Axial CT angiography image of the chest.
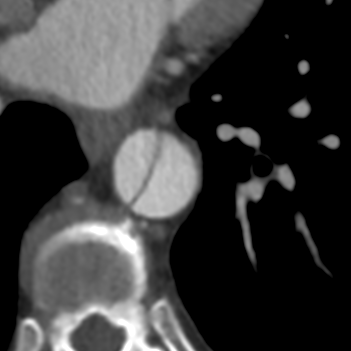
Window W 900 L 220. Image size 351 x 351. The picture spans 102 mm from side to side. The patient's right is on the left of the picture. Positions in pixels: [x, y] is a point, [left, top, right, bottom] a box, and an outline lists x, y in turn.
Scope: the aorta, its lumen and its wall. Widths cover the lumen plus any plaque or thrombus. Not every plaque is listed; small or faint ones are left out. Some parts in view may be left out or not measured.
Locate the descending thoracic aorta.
Outline [138, 129, 170, 133, 196, 161, 199, 182, 192, 198, 177, 213, 165, 218, 138, 215, 115, 190, 115, 154, 121, 141].
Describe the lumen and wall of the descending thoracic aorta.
True lumen: [137, 155], on the right anterior side, near 410 HU. False lumen: outline [172, 137, 196, 161, 196, 190, 173, 215, 138, 215, 128, 201], on the left posterior side, near 430 HU.
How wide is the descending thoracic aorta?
Measuring 27 by 24 mm.
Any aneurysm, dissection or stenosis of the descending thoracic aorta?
Dissected, with a true and a false lumen.